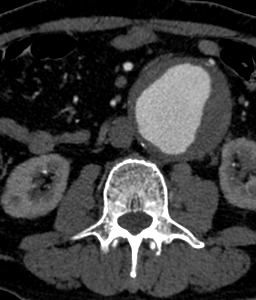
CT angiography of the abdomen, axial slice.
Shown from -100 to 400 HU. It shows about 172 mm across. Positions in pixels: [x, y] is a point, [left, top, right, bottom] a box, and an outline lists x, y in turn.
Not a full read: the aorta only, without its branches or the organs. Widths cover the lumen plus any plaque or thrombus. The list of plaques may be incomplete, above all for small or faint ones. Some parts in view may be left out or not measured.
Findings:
Abdominal aorta [131, 64, 229, 161]: aneurysm, measuring 66 by 66 mm. Lumen: outline [183, 64, 200, 67, 206, 72, 209, 78, 209, 91, 202, 106, 199, 124, 193, 134, 193, 140, 185, 147, 184, 151, 168, 153, 162, 151, 157, 145, 145, 138, 139, 131, 136, 117, 136, 102, 144, 90, 158, 80, 168, 69]. Non-calcified wall material: [140, 139], on the right posterior side; outline [163, 65, 167, 66, 139, 92, 135, 99, 133, 99, 131, 93, 139, 80, 147, 72], on the right anterior side; outline [214, 72, 224, 81, 229, 113, 223, 128, 224, 131, 219, 135, 220, 140, 210, 151, 202, 153, 200, 156, 190, 161, 173, 160, 162, 156, 155, 156, 157, 151, 165, 154, 182, 153, 193, 144, 202, 125, 205, 106, 214, 92], on the left posterior side.
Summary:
Aneurysm of the abdominal aorta. Non-calcified plaque or thrombus.